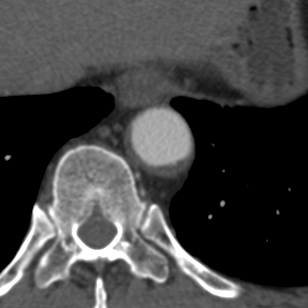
Axial CT angiography image of the chest.
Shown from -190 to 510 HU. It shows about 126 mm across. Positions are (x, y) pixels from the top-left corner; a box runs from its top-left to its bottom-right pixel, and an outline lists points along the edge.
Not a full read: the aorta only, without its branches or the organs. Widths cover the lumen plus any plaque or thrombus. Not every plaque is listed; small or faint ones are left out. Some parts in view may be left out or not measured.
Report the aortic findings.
[{"segment": "descending aorta", "location": "(126, 108)-(192, 175)", "finding": "no aneurysm, dissection or stenosis", "size": "diameter about 27 mm", "patent lumen": "(160, 137), about 270 HU", "non-calcified wall material": "outline (128, 133) (131, 134) (133, 149) (148, 165) (174, 164) (191, 152) (189, 165) (175, 174) (160, 175) (152, 172) (138, 164) (129, 154) (126, 146), on the posterior side"}]